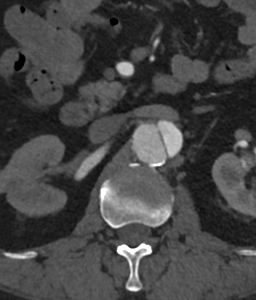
Axial CT angiography image of the abdomen.
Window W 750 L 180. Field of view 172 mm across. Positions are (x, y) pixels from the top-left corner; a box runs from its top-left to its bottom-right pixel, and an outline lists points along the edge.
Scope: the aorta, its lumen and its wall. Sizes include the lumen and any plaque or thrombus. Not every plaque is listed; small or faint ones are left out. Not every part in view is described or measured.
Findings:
Abdominal aorta (132, 120)-(182, 166): dissection, measuring 34 by 30 mm. True lumen: outline (160, 120) (171, 122) (179, 130) (182, 136) (179, 150) (173, 156) (167, 156) (164, 160) (162, 158) (166, 149) (163, 146) (162, 135) (157, 125), along the left wall, about 350 HU. False lumen: outline (141, 124) (153, 124) (157, 126) (161, 144) (164, 149) (161, 160) (150, 160) (145, 162) (137, 156) (132, 148) (133, 134), on the right side, near 260 HU. Wall calcification: (159, 164), on the posterior side.
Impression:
Dissection of the abdominal aorta. Aortic wall calcification.